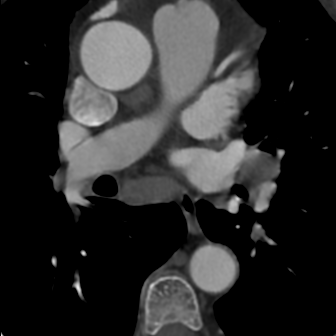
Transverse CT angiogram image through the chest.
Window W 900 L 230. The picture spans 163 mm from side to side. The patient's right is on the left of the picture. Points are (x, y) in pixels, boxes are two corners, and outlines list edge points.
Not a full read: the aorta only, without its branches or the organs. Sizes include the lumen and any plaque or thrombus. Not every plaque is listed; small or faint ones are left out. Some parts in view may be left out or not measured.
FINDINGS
Proximal ascending aorta (82, 21)-(150, 89): not aneurysmal, dissected or narrowed, measuring 34 by 33 mm. Patent lumen: about 350 HU.
Descending thoracic aorta (192, 248)-(233, 290): no aneurysm, dissection or stenosis, measuring 21 by 20 mm. Patent lumen: about 310 HU.
IMPRESSION
No aneurysm, dissection or stenosis here.